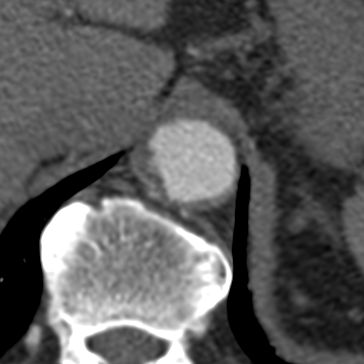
CT angiogram of the aorta, axial slice.
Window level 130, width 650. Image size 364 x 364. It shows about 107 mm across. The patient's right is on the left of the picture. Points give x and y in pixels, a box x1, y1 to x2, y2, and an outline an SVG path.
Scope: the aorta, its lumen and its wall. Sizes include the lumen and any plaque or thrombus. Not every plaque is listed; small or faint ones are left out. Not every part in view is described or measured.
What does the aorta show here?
Aorta x1=136 y1=121 x2=233 y2=200: single lumen, without aneurysm or stenosis, about 24 mm wide, cut at a slant. Contrast-filled lumen: about 250 HU. Non-calcified plaque or thrombus: (x=148, y=169), along the right wall, about 40 HU.